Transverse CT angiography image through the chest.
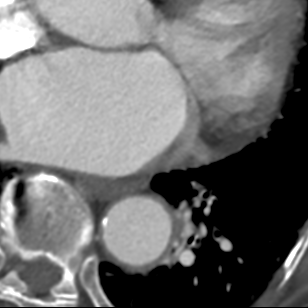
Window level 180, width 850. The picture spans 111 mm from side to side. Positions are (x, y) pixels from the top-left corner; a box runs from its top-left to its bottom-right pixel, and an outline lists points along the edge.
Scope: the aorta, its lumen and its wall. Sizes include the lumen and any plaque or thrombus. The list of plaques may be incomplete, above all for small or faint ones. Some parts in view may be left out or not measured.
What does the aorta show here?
Descending thoracic aorta (101, 198)-(169, 262): not aneurysmal, dissected or narrowed, 24 x 23 mm. Wall calcification: (105, 221), along the right wall.